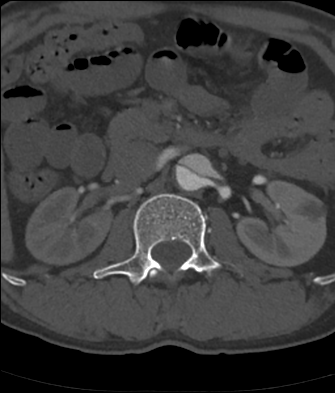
Axial CT angiography image of the abdomen.
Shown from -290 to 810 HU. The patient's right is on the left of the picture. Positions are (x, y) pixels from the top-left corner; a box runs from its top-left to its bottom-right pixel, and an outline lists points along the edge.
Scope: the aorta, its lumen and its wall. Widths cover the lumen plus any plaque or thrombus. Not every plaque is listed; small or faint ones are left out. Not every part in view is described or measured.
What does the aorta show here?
Abdominal aorta (169, 148)-(219, 190): dissection, with two lumens. True lumen: (188, 180), along the right posterior wall, near 390 HU. False lumen: (172, 152), on the right anterior side; outline (194, 153) (207, 159) (211, 168) (219, 174) (219, 178) (205, 176) (213, 181) (214, 185) (203, 186) (200, 179) (189, 169) (176, 167) (176, 165) (182, 164) (178, 163) (179, 160), on the left anterior side.